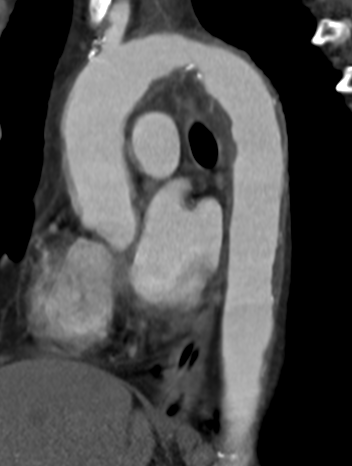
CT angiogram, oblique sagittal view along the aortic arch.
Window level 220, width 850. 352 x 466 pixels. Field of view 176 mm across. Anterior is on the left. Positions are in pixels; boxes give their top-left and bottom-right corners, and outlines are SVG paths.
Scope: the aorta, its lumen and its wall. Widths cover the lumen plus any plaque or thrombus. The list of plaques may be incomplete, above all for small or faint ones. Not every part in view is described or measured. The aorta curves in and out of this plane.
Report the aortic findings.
Aorta from the ascending part to the descending thoracic part x1=64 y1=29 x2=287 y2=447: not aneurysmal, dissected or narrowed, greatest width here about 31 mm. Non-calcified plaque or thrombus: outline M184 34H203L219 39L222 44L233 47L239 54H245L246 60L243 61L224 48L207 46L205 43H196L184 38Z; outline M282 236L284 237L281 250L283 280L280 282V293L275 298L271 285L272 265L275 247L282 240L280 238Z; outline M283 171L286 173L284 175L287 185V203L284 209V232L281 233L278 230V218Z. Calcified plaque: (x=92, y=54).